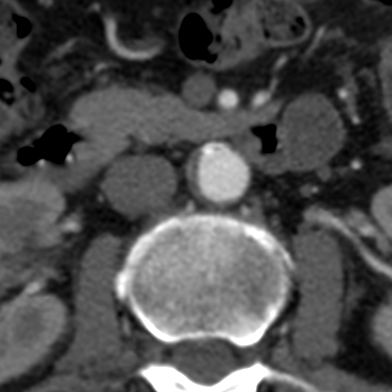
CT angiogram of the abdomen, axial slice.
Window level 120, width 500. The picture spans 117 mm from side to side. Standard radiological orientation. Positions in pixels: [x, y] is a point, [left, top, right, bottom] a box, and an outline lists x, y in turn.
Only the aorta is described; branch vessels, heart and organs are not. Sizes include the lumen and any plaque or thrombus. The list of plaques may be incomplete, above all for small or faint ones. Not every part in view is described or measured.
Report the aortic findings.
[{"segment": "abdominal aorta", "location": "[187, 144, 247, 203]", "finding": "not aneurysmal, dissected or narrowed", "size": "measuring 19 by 18 mm", "contrast-filled lumen": "outline [219, 151, 237, 153, 247, 167, 247, 184, 235, 199, 208, 199, 198, 184, 198, 160, 213, 157], about 250 HU", "non-calcified plaque or thrombus": "[192, 173], on the right side, near 50 HU"}]